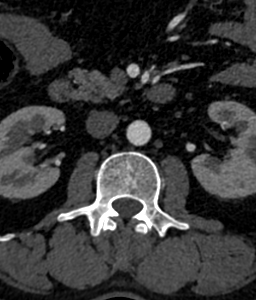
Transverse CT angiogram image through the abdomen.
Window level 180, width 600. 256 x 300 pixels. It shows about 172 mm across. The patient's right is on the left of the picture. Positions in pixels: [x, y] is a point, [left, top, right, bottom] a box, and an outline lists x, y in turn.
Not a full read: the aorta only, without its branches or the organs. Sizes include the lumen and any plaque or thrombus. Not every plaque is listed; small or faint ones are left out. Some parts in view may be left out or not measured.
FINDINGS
Abdominal aorta [128, 121, 149, 144]: normal, measuring 16 by 15 mm.
Conclusion:
Normal aorta here.